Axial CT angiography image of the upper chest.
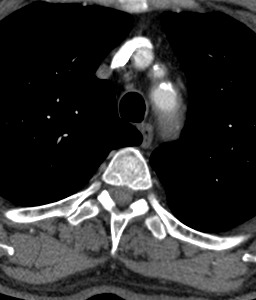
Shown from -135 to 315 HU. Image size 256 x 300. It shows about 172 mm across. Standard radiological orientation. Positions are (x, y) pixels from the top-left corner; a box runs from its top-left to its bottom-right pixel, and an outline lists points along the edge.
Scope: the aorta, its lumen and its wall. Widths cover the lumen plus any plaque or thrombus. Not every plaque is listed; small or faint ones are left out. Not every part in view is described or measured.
Findings:
Aortic arch outline (162, 81) (169, 82) (176, 91) (176, 110) (171, 118) (164, 116) (155, 106) (151, 98) (153, 87): no aneurysm, dissection or stenosis, cut off-center by this plane. Contrast-filled lumen: (164, 102). Calcified plaque: (163, 85), on the anterior side.
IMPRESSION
No aneurysm, dissection or stenosis here. Atherosclerosis, with calcified plaque.